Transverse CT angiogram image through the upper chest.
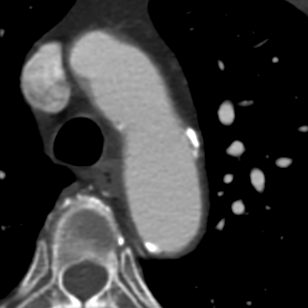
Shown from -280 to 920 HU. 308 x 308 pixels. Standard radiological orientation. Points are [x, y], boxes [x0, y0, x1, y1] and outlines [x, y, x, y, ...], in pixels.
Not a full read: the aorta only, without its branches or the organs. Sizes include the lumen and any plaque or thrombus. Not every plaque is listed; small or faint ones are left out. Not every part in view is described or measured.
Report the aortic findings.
[{"segment": "aortic arch", "location": "outline [92, 32, 138, 49, 160, 78, 168, 112, 177, 125, 191, 124, 203, 140, 203, 157, 194, 162, 198, 222, 190, 239, 174, 251, 157, 255, 143, 245, 126, 192, 128, 129, 109, 123, 109, 116, 77, 72, 81, 39]", "finding": "not aneurysmal, dissected or narrowed", "lumen": "near 500 HU", "wall calcification": "[150, 247]; [191, 134]"}]